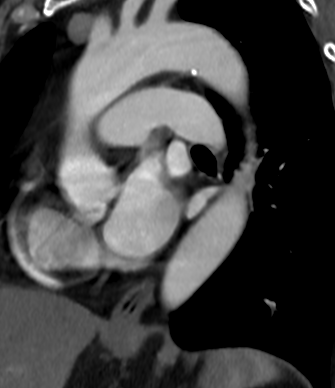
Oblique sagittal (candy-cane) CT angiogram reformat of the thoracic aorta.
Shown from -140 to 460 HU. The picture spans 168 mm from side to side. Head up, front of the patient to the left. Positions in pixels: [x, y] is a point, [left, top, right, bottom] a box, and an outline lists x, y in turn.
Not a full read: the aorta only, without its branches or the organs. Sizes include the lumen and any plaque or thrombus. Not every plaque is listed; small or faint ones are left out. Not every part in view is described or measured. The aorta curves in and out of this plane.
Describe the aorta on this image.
Aorta from the ascending part to the arch outline [155, 18, 204, 26, 226, 41, 243, 69, 240, 102, 239, 96, 237, 100, 223, 93, 188, 70, 153, 72, 118, 95, 88, 124, 88, 147, 110, 175, 60, 175, 70, 135, 73, 74, 89, 41, 111, 36, 126, 21, 141, 26]: not aneurysmal, dissected or narrowed, up to about 28 mm wide on this picture. Calcified plaque: [194, 72].
Descending aorta outline [240, 184, 240, 187, 245, 189, 246, 193, 248, 192, 248, 199, 245, 202, 243, 221, 237, 237, 202, 282, 181, 302, 172, 305, 163, 297, 164, 277, 169, 261, 208, 209, 228, 189, 232, 186, 237, 189]: single lumen, without aneurysm or stenosis, greatest width here about 21 mm. Non-calcified plaque or thrombus: [246, 196].